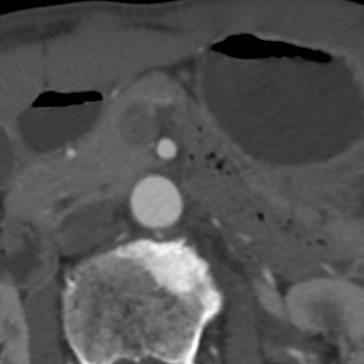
CT angiography of the abdomen, axial slice.
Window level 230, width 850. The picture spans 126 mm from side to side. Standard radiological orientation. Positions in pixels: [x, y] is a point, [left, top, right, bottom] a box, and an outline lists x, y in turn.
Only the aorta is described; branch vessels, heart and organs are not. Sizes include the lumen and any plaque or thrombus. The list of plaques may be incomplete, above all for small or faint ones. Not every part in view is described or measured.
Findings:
Abdominal aorta [133, 178, 179, 226]: no aneurysm, dissection or stenosis, about 17 mm across.
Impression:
No aneurysm, dissection or stenosis here.